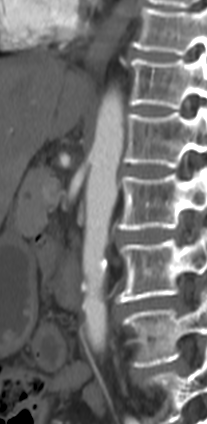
Sagittal CT angiography reformat of the abdominal aorta.
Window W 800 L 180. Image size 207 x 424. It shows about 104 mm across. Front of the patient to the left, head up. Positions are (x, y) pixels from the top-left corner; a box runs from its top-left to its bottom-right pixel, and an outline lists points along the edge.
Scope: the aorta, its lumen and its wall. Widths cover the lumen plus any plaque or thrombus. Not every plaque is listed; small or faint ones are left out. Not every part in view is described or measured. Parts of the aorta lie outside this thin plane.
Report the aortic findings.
Abdominal aorta: outline (108, 97) (118, 100) (122, 138) (114, 172) (116, 194) (105, 228) (104, 246) (109, 247) (109, 266) (103, 338) (93, 341) (89, 325) (78, 323) (78, 311) (81, 293) (85, 291) (80, 280) (85, 274) (88, 190) (92, 171) (89, 155) (96, 141) (102, 106)
- finding: not aneurysmal, dissected or narrowed
- size: greatest width here about 14 mm
- non-calcified plaque or thrombus: outline (80, 307) (85, 310) (87, 324) (78, 323); outline (105, 269) (107, 270) (105, 283) (108, 292) (106, 303) (101, 301) (102, 295) (100, 294) (102, 271); (106, 251)
- wall calcification: (104, 263)